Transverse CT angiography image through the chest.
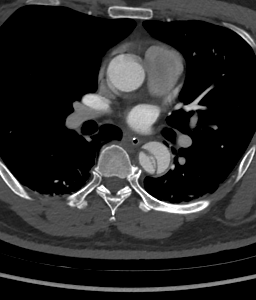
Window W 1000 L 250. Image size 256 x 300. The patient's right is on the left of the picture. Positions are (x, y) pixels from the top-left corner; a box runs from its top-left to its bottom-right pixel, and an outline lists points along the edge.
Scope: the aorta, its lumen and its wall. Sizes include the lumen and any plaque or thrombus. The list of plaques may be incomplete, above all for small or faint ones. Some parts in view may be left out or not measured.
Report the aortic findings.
[{"segment": "proximal ascending aorta", "location": "(107, 54)-(144, 91)", "finding": "no aneurysm, dissection or stenosis"},
{"segment": "descending thoracic aorta", "location": "(139, 142)-(169, 173)", "finding": "dissection", "true lumen": "(148, 163), along the right posterior wall", "false lumen": "outline (149, 142) (158, 142) (164, 145) (169, 153) (168, 166) (160, 173) (157, 173) (157, 160) (143, 146), on the left anterior side, near 400 HU"}]
The ascending aorta is spared here and on the rest of the scan: Stanford type B.